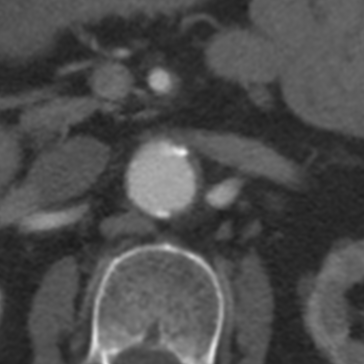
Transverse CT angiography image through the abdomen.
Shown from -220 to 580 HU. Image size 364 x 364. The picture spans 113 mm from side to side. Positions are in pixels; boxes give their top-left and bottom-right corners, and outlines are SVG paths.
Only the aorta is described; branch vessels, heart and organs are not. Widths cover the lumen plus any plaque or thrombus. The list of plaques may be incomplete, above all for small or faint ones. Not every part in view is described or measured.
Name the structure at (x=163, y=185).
Lumen of the abdominal aorta.
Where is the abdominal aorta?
Outline M159 143L174 145L192 171V194L181 207V213L170 220L157 218L131 196V165L151 145Z.
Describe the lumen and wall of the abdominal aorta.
Lumen: near 290 HU. Wall calcification: (x=160, y=213), on the posterior side; (x=180, y=153), on the anterior side.
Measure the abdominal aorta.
24 x 20 mm.
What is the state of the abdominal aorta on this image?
Not aneurysmal, dissected or narrowed.